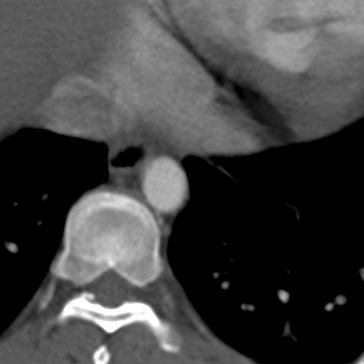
CT angiography of the aorta, axial slice.
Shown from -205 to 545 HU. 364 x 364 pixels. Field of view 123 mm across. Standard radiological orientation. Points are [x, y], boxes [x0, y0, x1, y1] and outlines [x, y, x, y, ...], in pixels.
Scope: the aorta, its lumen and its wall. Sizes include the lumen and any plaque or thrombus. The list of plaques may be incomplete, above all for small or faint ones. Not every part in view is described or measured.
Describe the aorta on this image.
[{"segment": "aorta", "location": "outline [160, 159, 172, 161, 182, 173, 180, 201, 167, 210, 154, 206, 146, 194, 146, 173]", "finding": "normal", "size": "short axis about 12 mm (oblique cut)", "contrast-filled lumen": "near 300 HU"}]